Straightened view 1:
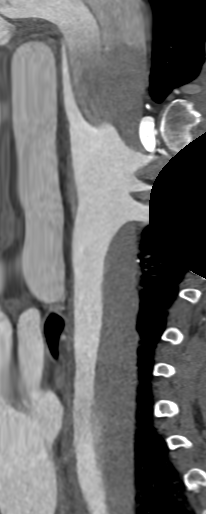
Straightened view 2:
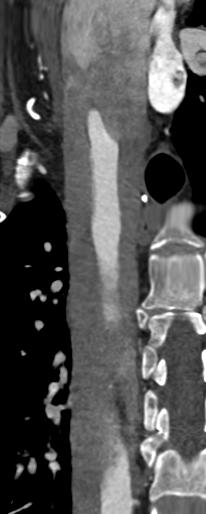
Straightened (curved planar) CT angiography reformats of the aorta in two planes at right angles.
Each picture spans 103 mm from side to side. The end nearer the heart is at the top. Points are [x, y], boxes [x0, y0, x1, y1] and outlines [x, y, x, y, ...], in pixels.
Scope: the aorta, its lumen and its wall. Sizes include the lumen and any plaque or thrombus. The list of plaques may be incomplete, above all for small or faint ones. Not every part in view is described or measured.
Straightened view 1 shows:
[{"segment": "aorta from the ascending part to the descending thoracic part", "location": "outline [122, 45, 143, 48, 147, 66, 136, 130, 147, 153, 137, 182, 144, 223, 133, 224, 139, 271, 131, 323, 133, 513, 75, 513, 74, 321, 68, 314, 74, 313, 68, 299, 74, 284, 73, 205, 61, 53, 107, 53]", "finding": "dissection", "size": "up to about 39 mm wide on this picture", "true lumen": "outline [62, 53, 82, 117, 89, 123, 91, 116, 100, 124, 105, 120, 127, 147, 146, 156, 133, 173, 137, 190, 128, 193, 143, 219, 122, 223, 103, 259, 89, 420, 99, 433, 93, 448, 107, 513, 89, 509, 74, 445, 72, 248, 78, 192]", "false lumen": "outline [73, 457, 76, 458, 75, 470, 81, 492, 91, 513, 75, 513, 74, 511, 73, 473, 75, 471, 71, 468]; outline [128, 221, 133, 222, 136, 235, 133, 262, 138, 270, 133, 288, 137, 305, 131, 309, 136, 339, 135, 385, 130, 397, 134, 400, 133, 513, 108, 513, 94, 448, 100, 427, 91, 422, 90, 407, 102, 326, 104, 259, 112, 237]; outline [112, 48, 143, 48, 145, 53, 142, 112, 136, 130, 143, 153, 127, 146, 114, 127, 85, 108, 86, 120, 76, 103, 73, 87, 78, 86, 87, 60, 97, 64, 102, 61, 100, 52]"}]
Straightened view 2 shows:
[{"segment": "aorta from the ascending part to the descending thoracic part", "location": "outline [62, 46, 100, 53, 101, 46, 111, 47, 116, 55, 126, 48, 131, 56, 148, 58, 143, 112, 149, 141, 139, 162, 132, 322, 137, 337, 130, 357, 138, 389, 132, 399, 138, 421, 132, 429, 133, 513, 72, 513, 75, 349, 66, 303, 73, 275, 63, 194]", "finding": "dissection", "size": "greatest width here about 41 mm", "true lumen": "[106, 206]; [116, 494]", "false lumen": "[102, 354]; [133, 493]"}]
IMPRESSION
Dissection of the ascending aorta, aortic arch and descending thoracic aorta. Stanford type A dissection, since it involves the ascending aorta.